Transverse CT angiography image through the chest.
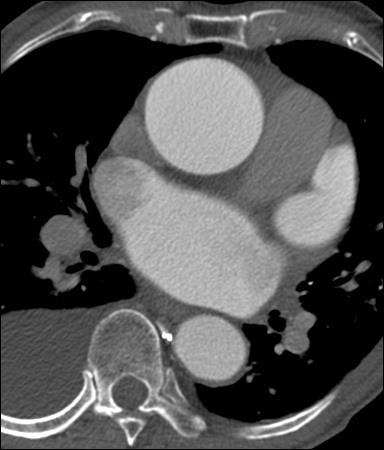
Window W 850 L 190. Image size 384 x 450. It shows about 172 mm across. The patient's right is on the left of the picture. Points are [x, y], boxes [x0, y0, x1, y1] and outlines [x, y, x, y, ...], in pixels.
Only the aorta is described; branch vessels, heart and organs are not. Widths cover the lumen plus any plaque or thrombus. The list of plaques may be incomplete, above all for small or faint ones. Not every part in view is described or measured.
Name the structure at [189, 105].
Contrast-filled lumen of the ascending aorta.
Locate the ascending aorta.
Outline [193, 59, 220, 59, 236, 66, 260, 93, 263, 123, 254, 147, 239, 164, 218, 173, 192, 173, 171, 164, 153, 146, 146, 130, 146, 99, 155, 79, 173, 66].
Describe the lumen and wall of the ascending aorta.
Contrast-filled lumen: about 370 HU.
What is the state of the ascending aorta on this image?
Aneurysmal dilatation.
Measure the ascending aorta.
53 x 52 mm.
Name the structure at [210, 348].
Contrast-filled lumen of the descending thoracic aorta.
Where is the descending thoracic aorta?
Outline [198, 315, 210, 315, 226, 320, 239, 332, 245, 344, 243, 362, 229, 378, 209, 380, 197, 377, 185, 367, 174, 350, 174, 339, 179, 328, 187, 320].
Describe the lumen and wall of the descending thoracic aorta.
Contrast-filled lumen: about 320 HU.
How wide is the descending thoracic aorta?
33 x 28 mm.
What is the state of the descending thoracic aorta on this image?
Wider than usual; no dissection or stenosis.